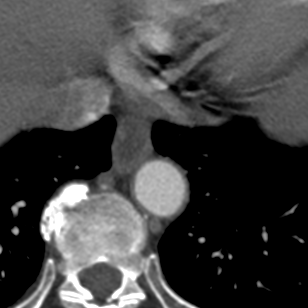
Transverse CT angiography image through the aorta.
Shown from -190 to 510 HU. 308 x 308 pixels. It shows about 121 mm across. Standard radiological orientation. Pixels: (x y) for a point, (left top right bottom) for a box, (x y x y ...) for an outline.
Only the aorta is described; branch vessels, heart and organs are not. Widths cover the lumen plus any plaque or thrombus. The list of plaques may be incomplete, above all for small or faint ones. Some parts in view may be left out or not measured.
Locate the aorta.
(137 163 182 214).
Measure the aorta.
Measuring 21 by 18 mm.
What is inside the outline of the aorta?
Contrast-filled lumen: near 300 HU.
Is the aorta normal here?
Single lumen, without aneurysm or stenosis.